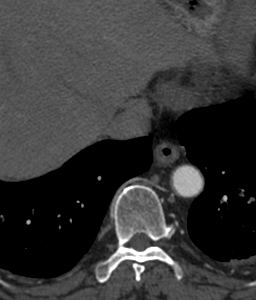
Transverse CT angiography image through the chest.
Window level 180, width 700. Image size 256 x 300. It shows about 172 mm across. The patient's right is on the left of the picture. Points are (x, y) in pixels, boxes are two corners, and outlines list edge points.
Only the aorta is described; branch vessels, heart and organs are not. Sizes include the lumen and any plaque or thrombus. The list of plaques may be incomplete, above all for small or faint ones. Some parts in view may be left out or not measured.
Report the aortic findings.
Descending thoracic aorta outline (182, 167) (193, 168) (201, 179) (200, 188) (191, 195) (181, 194) (174, 185) (174, 173): single lumen, without aneurysm or stenosis, diameter about 19 mm. Patent lumen: about 310 HU.